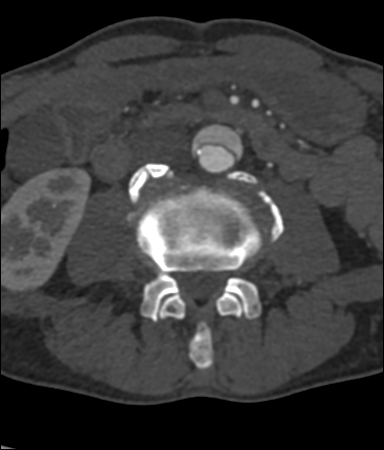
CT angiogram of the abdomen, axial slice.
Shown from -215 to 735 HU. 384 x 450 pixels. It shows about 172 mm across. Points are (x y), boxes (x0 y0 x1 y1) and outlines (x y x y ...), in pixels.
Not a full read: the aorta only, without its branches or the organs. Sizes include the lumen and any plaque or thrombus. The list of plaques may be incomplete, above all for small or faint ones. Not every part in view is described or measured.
Aorta:
Abdominal aorta (192 126 240 171): dissected, with a true and a false lumen, 21 x 20 mm. True lumen: outline (210 144 222 147 233 158 233 162 225 170 208 171 200 163 199 153 203 146), on the posterior side. False lumen: outline (209 126 222 126 234 132 239 138 240 155 219 141 198 140 196 136), along the anterior wall, near 260 HU. Wall calcification: (199 152), along the right wall.
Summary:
Dissection of the abdominal aorta. Calcified plaque.